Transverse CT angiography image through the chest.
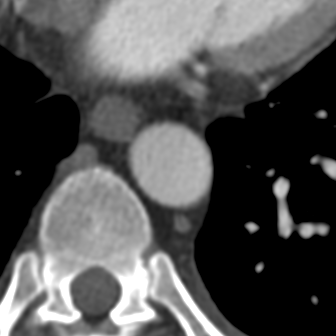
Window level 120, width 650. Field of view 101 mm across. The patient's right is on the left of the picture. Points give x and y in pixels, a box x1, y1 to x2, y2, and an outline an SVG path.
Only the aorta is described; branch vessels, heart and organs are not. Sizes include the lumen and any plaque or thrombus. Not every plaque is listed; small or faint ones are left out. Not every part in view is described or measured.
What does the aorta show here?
Descending aorta x1=134 y1=127 x2=209 y2=204: normal, 25 x 22 mm.